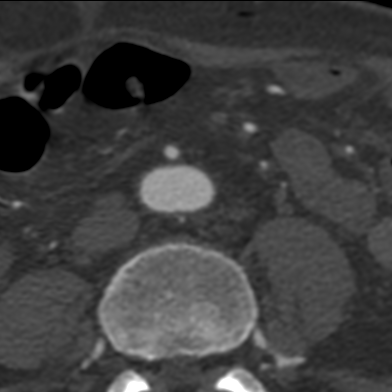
Transverse CT angiography image through the abdomen.
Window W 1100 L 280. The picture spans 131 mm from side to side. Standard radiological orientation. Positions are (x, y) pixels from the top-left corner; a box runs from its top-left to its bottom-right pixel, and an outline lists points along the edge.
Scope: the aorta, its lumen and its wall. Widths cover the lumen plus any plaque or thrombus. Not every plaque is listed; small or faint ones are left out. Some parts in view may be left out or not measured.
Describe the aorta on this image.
Abdominal aorta (142, 166)-(213, 213): not aneurysmal, dissected or narrowed, at or near the bifurcation, short axis about 16 mm.